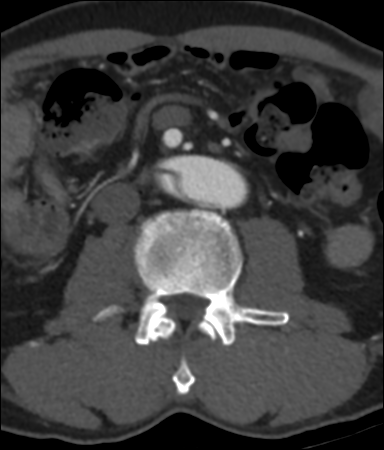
Axial CT angiogram image of the abdomen.
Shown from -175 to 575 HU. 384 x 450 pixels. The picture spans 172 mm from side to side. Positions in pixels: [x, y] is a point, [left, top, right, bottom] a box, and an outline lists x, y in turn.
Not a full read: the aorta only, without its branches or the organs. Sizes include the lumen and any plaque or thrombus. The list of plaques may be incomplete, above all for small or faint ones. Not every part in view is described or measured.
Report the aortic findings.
Abdominal aorta [162, 156, 245, 206]: dissection, cut lengthwise, about 20 mm wide. True lumen: outline [168, 177, 173, 179, 176, 192, 169, 192, 164, 187, 162, 178, 167, 180], near 310 HU. False lumen: [210, 181], near 350 HU.